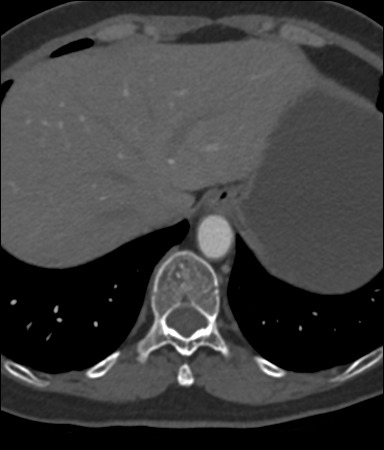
Axial CT angiogram image of the aorta.
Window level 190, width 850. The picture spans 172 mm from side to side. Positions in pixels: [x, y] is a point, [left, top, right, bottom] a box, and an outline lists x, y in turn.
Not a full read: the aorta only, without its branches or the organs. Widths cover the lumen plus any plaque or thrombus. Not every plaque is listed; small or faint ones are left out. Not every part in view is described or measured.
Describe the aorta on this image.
Aorta outline [209, 216, 221, 216, 231, 231, 230, 245, 219, 257, 207, 257, 198, 240, 198, 228]: unremarkable, short axis about 15 mm (oblique cut).